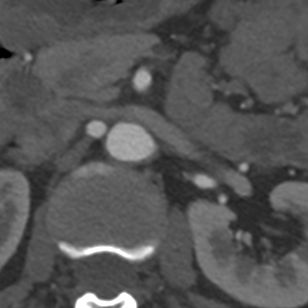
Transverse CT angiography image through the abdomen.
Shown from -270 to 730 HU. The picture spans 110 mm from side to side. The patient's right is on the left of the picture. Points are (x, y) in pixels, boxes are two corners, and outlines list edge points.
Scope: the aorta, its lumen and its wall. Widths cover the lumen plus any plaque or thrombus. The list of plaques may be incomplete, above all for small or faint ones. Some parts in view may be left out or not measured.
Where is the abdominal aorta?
(109, 124)-(147, 159).
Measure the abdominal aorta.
Measuring 14 by 13 mm.
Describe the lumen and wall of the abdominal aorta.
Patent lumen: near 370 HU.
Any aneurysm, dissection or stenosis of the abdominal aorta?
Not aneurysmal, dissected or narrowed.